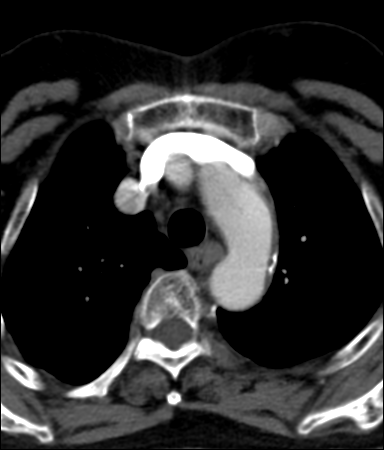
Transverse CT angiogram image through the upper chest.
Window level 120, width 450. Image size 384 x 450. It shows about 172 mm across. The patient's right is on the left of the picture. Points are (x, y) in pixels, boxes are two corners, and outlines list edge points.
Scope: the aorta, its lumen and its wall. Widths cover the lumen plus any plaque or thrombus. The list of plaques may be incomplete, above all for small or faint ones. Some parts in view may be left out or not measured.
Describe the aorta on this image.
Aortic arch outline (174, 152) (184, 152) (195, 159) (206, 161) (222, 159) (247, 176) (257, 174) (270, 196) (276, 213) (275, 269) (269, 287) (244, 306) (230, 308) (213, 293) (213, 273) (225, 260) (227, 245) (210, 224) (197, 185) (190, 180) (176, 182) (165, 173) (165, 162): not aneurysmal, dissected or narrowed, cut lengthwise, about 29 mm wide. Lumen: (247, 233). Non-calcified wall material: (204, 199); (259, 184); (267, 281). Calcified plaque: (270, 269); (274, 258).